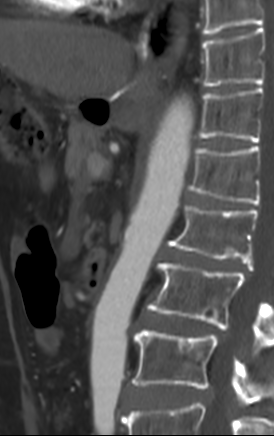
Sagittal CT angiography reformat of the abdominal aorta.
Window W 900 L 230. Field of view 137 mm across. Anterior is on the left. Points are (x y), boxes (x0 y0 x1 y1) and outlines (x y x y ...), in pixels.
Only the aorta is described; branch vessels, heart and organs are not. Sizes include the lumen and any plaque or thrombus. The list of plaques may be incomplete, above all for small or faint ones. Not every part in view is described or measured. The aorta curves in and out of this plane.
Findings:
Abdominal aorta outline (172 103 186 103 192 115 189 155 183 174 183 186 174 216 150 262 132 307 126 328 122 382 114 414 93 412 91 358 96 306 124 246 124 234 138 203 148 172 153 141): no aneurysm, dissection or stenosis, only partly in this plane.
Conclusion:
No aneurysm, dissection or stenosis here.